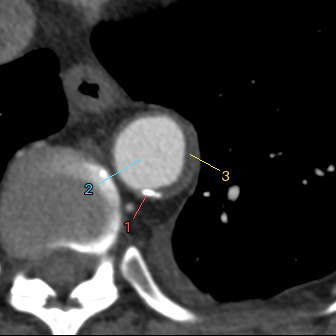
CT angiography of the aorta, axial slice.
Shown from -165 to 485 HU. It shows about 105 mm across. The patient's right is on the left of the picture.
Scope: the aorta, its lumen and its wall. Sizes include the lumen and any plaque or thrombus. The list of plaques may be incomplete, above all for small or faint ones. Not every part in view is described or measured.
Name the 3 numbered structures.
1. Wall calcification in the aorta.
2. Patent lumen of the aorta.
3. Wall thickening in the aorta.
Non-enhancing wall thickening of the aorta. Aortic wall calcification.